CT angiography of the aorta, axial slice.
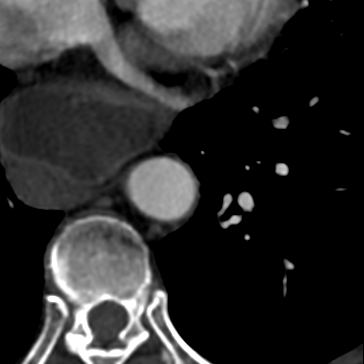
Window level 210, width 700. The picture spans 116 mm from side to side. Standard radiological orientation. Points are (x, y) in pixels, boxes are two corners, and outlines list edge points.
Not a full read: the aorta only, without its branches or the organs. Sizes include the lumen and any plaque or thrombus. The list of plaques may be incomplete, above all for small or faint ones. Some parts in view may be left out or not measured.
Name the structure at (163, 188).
Patent lumen of the aorta.
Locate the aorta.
Outline (155, 159) (178, 163) (193, 182) (193, 197) (187, 210) (174, 218) (149, 214) (132, 197) (132, 173).
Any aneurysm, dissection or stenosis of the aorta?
Not aneurysmal, dissected or narrowed.
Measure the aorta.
21 x 19 mm.
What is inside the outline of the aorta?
Patent lumen: near 290 HU.